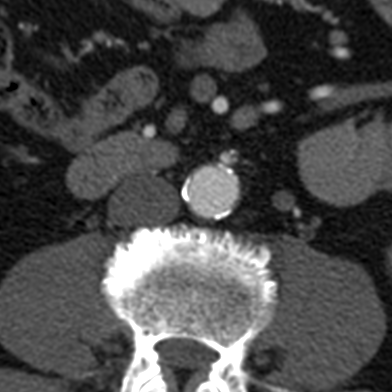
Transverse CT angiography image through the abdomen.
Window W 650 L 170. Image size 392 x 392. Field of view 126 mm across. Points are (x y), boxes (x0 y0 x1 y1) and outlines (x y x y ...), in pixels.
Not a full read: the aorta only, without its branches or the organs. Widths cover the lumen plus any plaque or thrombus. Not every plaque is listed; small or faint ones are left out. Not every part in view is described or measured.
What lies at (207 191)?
Patent lumen of the abdominal aorta.
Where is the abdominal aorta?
Outline (219 164 227 164 236 173 236 199 223 218 203 216 183 198 183 184 189 175).
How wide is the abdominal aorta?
18 x 17 mm.
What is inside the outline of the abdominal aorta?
Patent lumen: about 270 HU. Wall calcification: (184 193), on the right side; (218 216), on the left posterior side; (229 171), on the left anterior side.
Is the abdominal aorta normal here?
Not aneurysmal, dissected or narrowed.